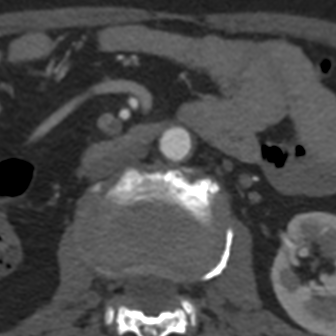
Transverse CT angiogram image through the abdomen.
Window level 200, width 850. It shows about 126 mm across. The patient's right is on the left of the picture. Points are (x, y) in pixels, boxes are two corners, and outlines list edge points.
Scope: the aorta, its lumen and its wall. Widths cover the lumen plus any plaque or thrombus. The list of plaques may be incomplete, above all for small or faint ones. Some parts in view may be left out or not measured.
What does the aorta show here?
Abdominal aorta: (161, 129)-(189, 157)
- finding: single lumen, without aneurysm or stenosis
- size: diameter about 11 mm
- contrast-filled lumen: near 330 HU